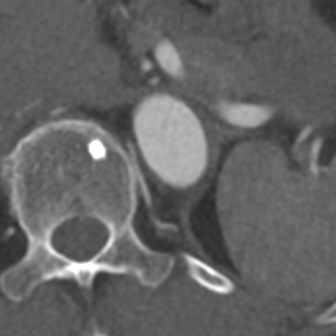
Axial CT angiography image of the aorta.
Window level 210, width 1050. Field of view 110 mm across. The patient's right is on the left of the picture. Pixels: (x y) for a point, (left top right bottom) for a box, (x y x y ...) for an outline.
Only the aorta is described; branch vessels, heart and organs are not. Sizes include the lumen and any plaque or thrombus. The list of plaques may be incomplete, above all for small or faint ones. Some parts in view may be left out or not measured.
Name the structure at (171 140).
Patent lumen of the aorta.
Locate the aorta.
Outline (151 95 170 95 182 101 201 124 207 161 201 175 188 186 164 182 141 153 135 135 135 111).
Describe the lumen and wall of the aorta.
Patent lumen: about 410 HU.
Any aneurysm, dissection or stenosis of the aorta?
No aneurysm, dissection or stenosis.
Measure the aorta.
About 22 mm wide, cut at a slant.